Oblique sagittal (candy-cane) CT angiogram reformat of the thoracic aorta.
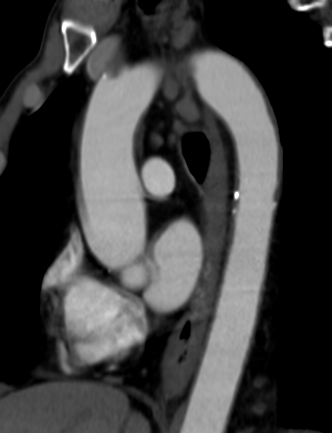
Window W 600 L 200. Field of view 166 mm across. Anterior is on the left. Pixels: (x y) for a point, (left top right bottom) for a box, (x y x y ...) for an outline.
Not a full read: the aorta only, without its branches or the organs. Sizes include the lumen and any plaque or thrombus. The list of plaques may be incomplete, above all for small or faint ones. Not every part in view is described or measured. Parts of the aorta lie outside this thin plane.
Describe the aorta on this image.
Aorta from the ascending part to the arch (78 55 167 269): single lumen, without aneurysm or stenosis, up to about 34 mm wide on this picture.
Aorta from the arch to the diaphragm outline (205 45 224 47 238 55 263 88 280 141 280 183 255 335 227 429 225 432 176 432 213 314 231 234 236 189 233 143 224 125 197 99 190 75 181 66 181 58 183 61 189 49): not aneurysmal, dissected or narrowed, greatest width here about 29 mm.